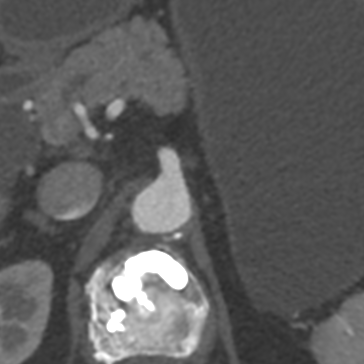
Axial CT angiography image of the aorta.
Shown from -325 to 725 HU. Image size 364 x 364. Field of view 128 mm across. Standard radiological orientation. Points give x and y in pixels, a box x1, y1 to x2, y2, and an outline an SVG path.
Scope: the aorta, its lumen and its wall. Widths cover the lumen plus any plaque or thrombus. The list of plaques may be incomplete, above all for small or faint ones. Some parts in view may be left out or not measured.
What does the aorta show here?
Aorta x1=134 y1=179 x2=188 y2=230: no aneurysm, dissection or stenosis, 20 x 18 mm. Patent lumen: near 390 HU.